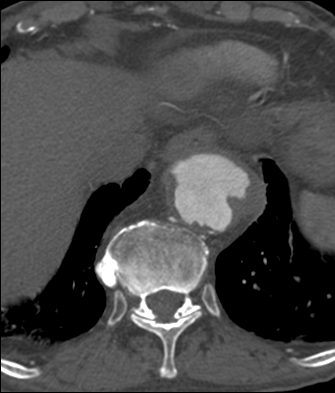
CT angiogram of the aorta, axial slice.
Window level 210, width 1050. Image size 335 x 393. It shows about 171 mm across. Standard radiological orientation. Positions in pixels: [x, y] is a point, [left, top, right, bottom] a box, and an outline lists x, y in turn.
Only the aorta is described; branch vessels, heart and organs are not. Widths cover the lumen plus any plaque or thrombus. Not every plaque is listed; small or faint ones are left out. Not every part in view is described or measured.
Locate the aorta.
[166, 149, 249, 235].
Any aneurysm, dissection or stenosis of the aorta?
Aneurysmal dilatation.
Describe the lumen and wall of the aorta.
Lumen: [204, 186]. Non-calcified wall material: outline [170, 172, 176, 175, 178, 185, 175, 190, 175, 206, 184, 219, 183, 221, 174, 214, 166, 195, 166, 184], on the right side; outline [202, 149, 215, 149, 227, 153, 241, 166, 235, 167, 226, 158, 213, 154, 194, 154, 189, 159, 183, 159, 189, 153, 193, 154], along the anterior wall; outline [246, 186, 249, 187, 247, 207, 240, 218, 231, 224, 232, 210, 228, 205, 227, 196, 242, 197], on the left posterior side.
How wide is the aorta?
About 43 mm across.